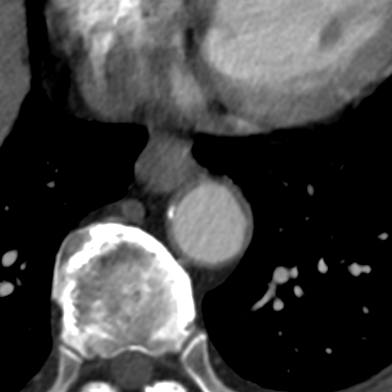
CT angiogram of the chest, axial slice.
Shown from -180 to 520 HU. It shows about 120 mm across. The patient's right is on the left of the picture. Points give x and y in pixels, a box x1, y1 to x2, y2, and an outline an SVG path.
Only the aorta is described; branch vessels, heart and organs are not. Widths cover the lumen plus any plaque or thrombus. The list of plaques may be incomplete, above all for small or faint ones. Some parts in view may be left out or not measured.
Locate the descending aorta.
x1=167 y1=176 x2=251 y2=264.
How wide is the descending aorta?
29 x 26 mm.
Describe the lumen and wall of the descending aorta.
Patent lumen: outline M209 184L227 191V201H233L242 217L238 248L215 262L185 251L175 230L174 215L182 198Z, about 270 HU. Non-calcified plaque or thrombus: (x=186, y=257), along the right posterior wall; (x=235, y=194), along the left anterior wall. Wall calcification: (x=170, y=214), on the right side.
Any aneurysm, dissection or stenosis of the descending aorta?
No aneurysm, dissection or stenosis.